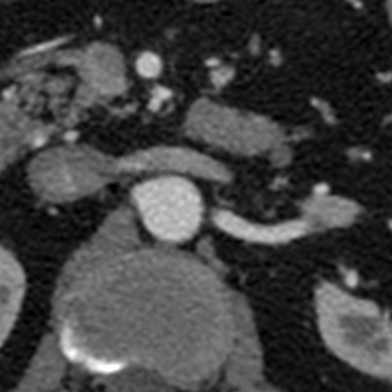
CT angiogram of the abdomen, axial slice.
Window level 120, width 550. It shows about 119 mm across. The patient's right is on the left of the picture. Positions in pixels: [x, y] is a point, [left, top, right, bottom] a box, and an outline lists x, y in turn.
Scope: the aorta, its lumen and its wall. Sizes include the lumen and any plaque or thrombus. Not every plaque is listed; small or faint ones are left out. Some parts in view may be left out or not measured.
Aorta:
Abdominal aorta [137, 178, 200, 239]: normal, 20 x 18 mm. Lumen: near 240 HU.
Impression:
Normal aorta here.